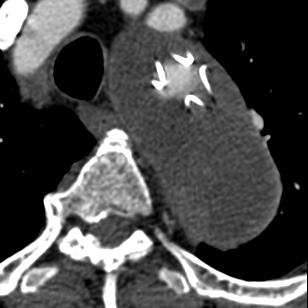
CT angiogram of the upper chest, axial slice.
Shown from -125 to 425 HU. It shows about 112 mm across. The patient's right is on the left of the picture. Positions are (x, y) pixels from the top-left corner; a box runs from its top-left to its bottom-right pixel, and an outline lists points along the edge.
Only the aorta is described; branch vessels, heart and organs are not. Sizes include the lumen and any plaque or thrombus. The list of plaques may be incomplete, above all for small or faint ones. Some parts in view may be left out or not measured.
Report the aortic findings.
Aortic arch outline (141, 26) (178, 26) (188, 39) (206, 48) (245, 93) (250, 113) (267, 140) (274, 160) (278, 173) (278, 198) (272, 216) (244, 243) (213, 245) (189, 232) (172, 212) (167, 192) (157, 180) (150, 160) (132, 137) (110, 87) (110, 53) (113, 45) (127, 31): dissection, cut lengthwise, about 42 mm wide. True lumen: outline (168, 61) (179, 62) (182, 68) (189, 64) (197, 67) (201, 81) (184, 96) (160, 96) (158, 91) (167, 83) (163, 66), near 270 HU. Non-calcified wall material: (217, 171). A ring of very dense spots lines the wall, from a stent or heavy calcification.